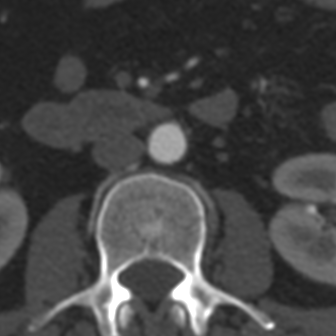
Transverse CT angiography image through the abdomen.
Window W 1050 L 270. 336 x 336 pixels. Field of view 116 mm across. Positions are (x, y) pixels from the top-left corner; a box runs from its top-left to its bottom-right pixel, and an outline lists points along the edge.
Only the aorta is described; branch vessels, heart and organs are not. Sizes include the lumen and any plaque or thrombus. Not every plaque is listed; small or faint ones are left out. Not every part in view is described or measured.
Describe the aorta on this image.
Abdominal aorta (148, 123)-(186, 163): unremarkable, about 14 mm across.